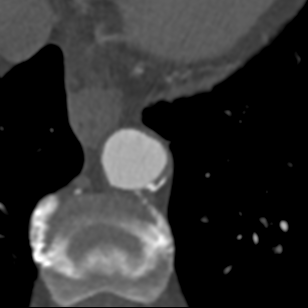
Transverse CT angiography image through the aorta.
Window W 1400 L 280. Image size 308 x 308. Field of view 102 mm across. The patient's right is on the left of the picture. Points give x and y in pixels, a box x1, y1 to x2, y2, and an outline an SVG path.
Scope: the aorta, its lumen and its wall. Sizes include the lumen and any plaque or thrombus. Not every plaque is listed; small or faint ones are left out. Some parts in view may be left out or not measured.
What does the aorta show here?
Aorta: x1=101 y1=128 x2=166 y2=196
- finding: not aneurysmal, dissected or narrowed
- size: 24 x 21 mm
- lumen: near 520 HU
- calcified plaque: (x=151, y=186), along the left posterior wall